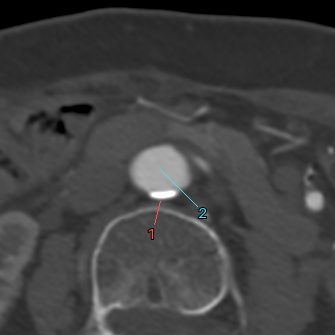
CT angiogram of the abdomen, axial slice.
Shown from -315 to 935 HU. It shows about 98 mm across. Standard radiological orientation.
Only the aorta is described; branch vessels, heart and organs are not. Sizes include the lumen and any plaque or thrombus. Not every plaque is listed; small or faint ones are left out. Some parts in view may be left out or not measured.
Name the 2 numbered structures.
1. Wall calcification in the abdominal aorta.
2. Lumen of the abdominal aorta.
No aneurysm, dissection or stenosis here. Atherosclerosis, with aortic wall calcification.